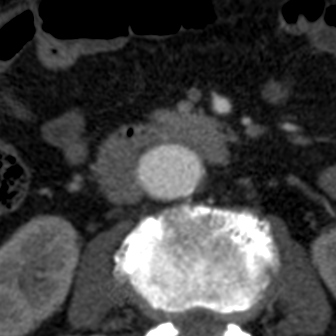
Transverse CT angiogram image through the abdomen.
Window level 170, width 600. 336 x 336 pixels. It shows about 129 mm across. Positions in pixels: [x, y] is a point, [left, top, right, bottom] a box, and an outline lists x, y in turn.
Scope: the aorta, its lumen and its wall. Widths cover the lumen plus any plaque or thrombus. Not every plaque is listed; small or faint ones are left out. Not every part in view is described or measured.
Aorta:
Abdominal aorta outline [173, 141, 185, 142, 202, 155, 207, 167, 204, 183, 196, 192, 181, 199, 147, 196, 138, 188, 133, 176, 136, 160, 144, 151]: no dissection or stenosis seen; the true width is hard to judge on this cut, short axis about 22 mm (oblique cut). Lumen: outline [168, 144, 177, 144, 193, 151, 200, 164, 201, 173, 197, 183, 186, 196, 156, 196, 138, 178, 142, 156]. Non-calcified plaque or thrombus: [201, 181], on the left side.
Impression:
No dissection or stenosis here. Atherosclerosis, with non-calcified plaque or thrombus.